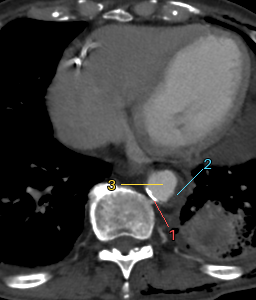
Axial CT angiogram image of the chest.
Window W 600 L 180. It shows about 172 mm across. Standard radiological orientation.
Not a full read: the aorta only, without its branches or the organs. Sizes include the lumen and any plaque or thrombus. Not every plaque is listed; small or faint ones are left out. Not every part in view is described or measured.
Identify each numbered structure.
1. Wall calcification in the descending thoracic aorta.
2. Wall thickening in the descending thoracic aorta.
3. Lumen of the descending thoracic aorta.
Non-enhancing wall thickening of the descending thoracic aorta. Aortic wall calcification.